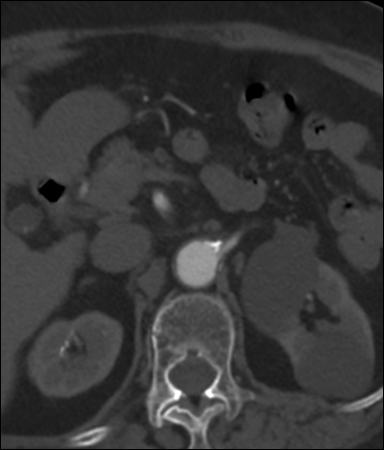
CT angiography of the abdomen, axial slice.
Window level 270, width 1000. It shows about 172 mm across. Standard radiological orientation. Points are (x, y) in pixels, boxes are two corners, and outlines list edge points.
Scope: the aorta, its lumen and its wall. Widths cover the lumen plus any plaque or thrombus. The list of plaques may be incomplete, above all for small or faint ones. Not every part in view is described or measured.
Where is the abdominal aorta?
Outline (197, 237) (221, 240) (227, 245) (227, 251) (222, 257) (221, 272) (201, 287) (185, 284) (173, 268) (173, 258) (177, 249).
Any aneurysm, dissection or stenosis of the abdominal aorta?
Single lumen, without aneurysm or stenosis.
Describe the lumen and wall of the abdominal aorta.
Contrast-filled lumen: outline (194, 240) (208, 242) (213, 253) (220, 255) (215, 276) (201, 287) (187, 285) (177, 275) (177, 254) (184, 245). Wall calcification: (216, 244), along the left anterior wall.
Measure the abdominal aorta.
Diameter about 23 mm.